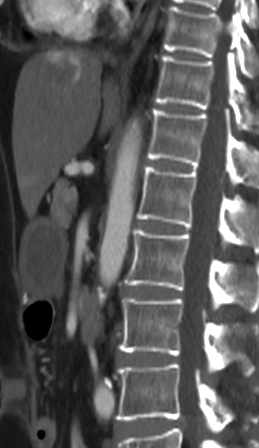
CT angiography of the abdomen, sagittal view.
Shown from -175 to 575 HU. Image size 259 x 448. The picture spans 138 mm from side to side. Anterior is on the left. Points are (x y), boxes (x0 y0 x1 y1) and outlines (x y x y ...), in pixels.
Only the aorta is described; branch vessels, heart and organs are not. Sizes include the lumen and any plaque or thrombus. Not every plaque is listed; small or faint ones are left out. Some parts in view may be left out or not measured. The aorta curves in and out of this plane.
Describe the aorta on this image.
Abdominal aorta outline (130 133 137 133 134 152 137 161 133 168 132 190 129 194 132 206 131 215 120 265 112 280 105 280 101 269 102 247 125 135): single lumen, without aneurysm or stenosis, only partly in this plane.